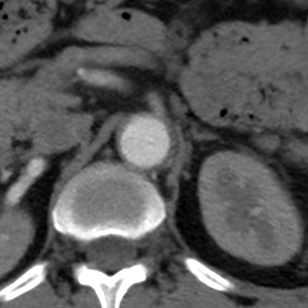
CT angiography of the abdomen, axial slice.
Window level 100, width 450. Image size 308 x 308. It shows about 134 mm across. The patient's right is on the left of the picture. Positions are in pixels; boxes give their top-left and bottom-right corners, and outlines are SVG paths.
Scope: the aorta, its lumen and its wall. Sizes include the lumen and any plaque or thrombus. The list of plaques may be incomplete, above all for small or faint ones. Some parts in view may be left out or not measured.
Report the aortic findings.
Abdominal aorta x1=121 y1=117 x2=169 y2=166: no aneurysm, dissection or stenosis, about 22 mm across.